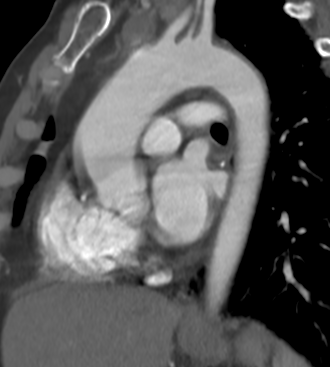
Oblique sagittal (candy-cane) CT angiogram reformat of the thoracic aorta.
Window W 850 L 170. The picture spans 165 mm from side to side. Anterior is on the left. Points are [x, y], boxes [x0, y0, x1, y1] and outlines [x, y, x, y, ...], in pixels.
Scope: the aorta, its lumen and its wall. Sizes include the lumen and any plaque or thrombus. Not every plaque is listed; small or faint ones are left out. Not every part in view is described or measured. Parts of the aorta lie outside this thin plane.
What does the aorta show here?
Aorta from the ascending part to the descending thoracic part [75, 38, 271, 296]: no aneurysm, dissection or stenosis, greatest width here about 29 mm. Non-calcified wall material: [235, 124]; outline [266, 101, 270, 104, 268, 111, 271, 116, 270, 130, 266, 130, 263, 124].